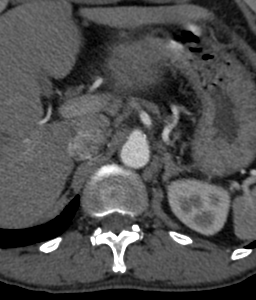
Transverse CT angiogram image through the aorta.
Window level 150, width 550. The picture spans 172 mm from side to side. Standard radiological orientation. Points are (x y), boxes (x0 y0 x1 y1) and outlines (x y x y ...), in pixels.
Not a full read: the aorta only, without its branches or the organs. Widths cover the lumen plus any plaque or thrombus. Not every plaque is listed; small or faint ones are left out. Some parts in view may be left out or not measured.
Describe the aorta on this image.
Aorta: (121 135 148 167)
- finding: no aneurysm, dissection or stenosis
- size: 23 x 19 mm
- patent lumen: near 280 HU